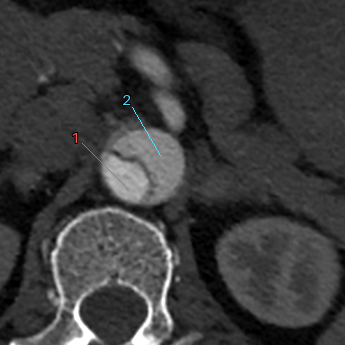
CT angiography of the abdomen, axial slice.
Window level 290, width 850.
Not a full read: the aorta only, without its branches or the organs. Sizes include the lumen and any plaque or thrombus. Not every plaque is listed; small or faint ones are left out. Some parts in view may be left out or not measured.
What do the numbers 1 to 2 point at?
1. True lumen of the abdominal aorta.
2. False lumen of the abdominal aorta.
Dissection of the abdominal aorta.